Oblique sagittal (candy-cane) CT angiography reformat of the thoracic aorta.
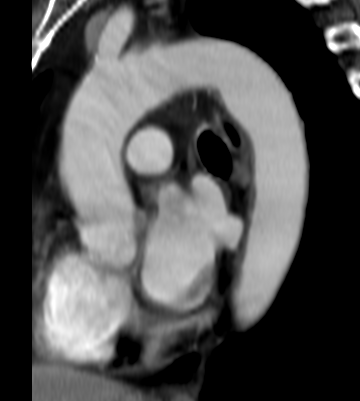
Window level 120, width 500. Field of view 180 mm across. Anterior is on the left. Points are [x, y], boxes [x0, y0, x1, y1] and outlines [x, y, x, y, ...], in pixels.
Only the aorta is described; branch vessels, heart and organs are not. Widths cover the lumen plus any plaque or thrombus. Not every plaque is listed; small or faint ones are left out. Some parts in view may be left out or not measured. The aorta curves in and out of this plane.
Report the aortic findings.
Aorta from the ascending part to the descending thoracic part outline [206, 40, 234, 44, 265, 64, 304, 127, 308, 186, 297, 238, 272, 296, 251, 318, 240, 315, 237, 293, 256, 208, 250, 165, 255, 148, 216, 86, 181, 85, 183, 90, 147, 108, 124, 134, 120, 165, 132, 213, 80, 213, 61, 173, 68, 110, 97, 54, 120, 47, 123, 57]: single lumen, without aneurysm or stenosis, up to about 33 mm wide on this picture.